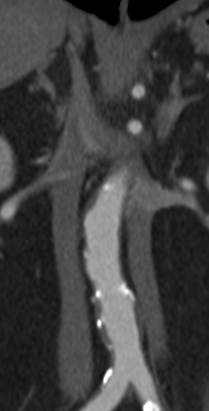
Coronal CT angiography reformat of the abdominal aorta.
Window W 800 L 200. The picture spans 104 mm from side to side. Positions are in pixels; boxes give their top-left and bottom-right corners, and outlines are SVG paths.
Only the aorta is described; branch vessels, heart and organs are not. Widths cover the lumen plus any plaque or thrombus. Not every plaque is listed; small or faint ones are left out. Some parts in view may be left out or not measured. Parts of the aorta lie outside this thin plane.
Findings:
Abdominal aorta outline M117 173H126L119 221L118 266L124 284L135 293L134 306L140 316L144 362L153 384H102L112 362L107 345L99 336L96 318L99 303L95 299V283L86 267L87 238L83 223L90 198L102 186L103 180Z: single lumen, without aneurysm or stenosis, greatest width here about 22 mm. Non-calcified plaque or thrombus: (x=92, y=202); outline M99 325L105 328L108 337L106 344L99 336Z; (x=138, y=319). Calcified plaque: (x=98, y=294); (x=99, y=323); (x=108, y=373); (x=126, y=291).
Summary:
No aneurysm, dissection or stenosis here. Atherosclerosis, with calcified plaque and non-calcified plaque or thrombus.